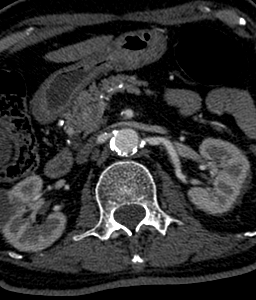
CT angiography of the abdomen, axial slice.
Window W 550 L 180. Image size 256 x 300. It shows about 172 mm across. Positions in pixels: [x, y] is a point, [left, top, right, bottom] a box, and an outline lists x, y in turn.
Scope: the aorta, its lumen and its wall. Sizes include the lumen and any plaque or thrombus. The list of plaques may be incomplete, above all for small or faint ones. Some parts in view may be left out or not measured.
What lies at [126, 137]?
Contrast-filled lumen of the abdominal aorta.
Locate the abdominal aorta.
Outline [122, 126, 133, 128, 143, 141, 143, 145, 132, 155, 122, 156, 110, 148, 108, 135, 113, 130].
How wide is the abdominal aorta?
Measuring 23 by 20 mm.
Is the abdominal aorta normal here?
Wall thickening from plaque or thrombus, without a tight stenosis.
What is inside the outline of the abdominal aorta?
Contrast-filled lumen: outline [122, 129, 131, 129, 136, 133, 138, 141, 131, 151, 122, 151, 115, 143, 117, 133], taking 55% of the vessel's area, near 260 HU. Wall calcification: [112, 142], along the right wall; [134, 150], on the left posterior side.